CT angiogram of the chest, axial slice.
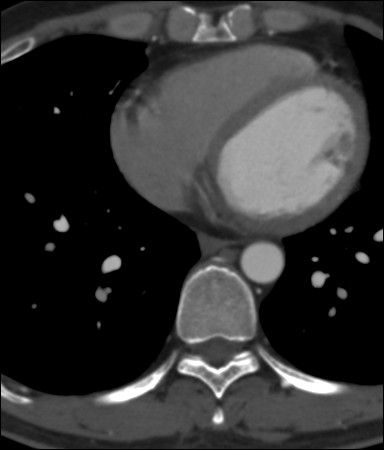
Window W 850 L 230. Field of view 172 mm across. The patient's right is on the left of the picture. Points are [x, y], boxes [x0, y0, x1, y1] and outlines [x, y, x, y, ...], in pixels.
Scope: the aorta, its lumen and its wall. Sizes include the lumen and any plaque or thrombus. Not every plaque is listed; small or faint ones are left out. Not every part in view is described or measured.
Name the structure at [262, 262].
Lumen of the descending aorta.
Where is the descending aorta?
[242, 243, 281, 281].
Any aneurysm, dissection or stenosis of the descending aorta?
Normal.
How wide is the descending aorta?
18 x 17 mm.
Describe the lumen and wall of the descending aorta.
Lumen: about 330 HU.